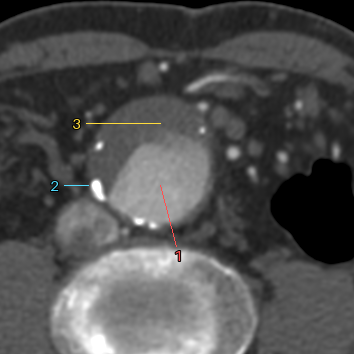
Axial CT angiogram image of the abdomen.
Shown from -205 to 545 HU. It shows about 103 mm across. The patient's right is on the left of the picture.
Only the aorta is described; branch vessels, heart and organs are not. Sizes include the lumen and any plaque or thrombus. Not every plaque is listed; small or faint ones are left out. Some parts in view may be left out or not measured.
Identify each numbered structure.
1. Lumen of the abdominal aorta.
2. Calcified plaque in the abdominal aorta.
3. Non-calcified plaque or thrombus in the abdominal aorta.
Aneurysm of the abdominal aorta. Calcified and non-calcified wall material.